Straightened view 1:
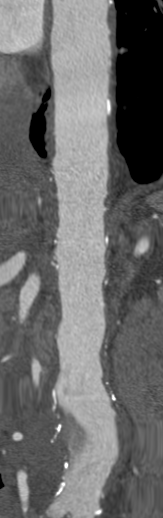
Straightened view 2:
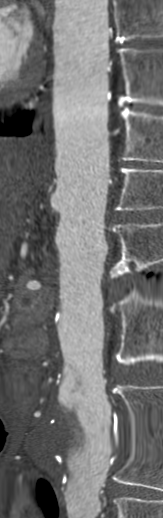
Straightened (curved planar) CT angiography reformats of the aorta in two planes at right angles.
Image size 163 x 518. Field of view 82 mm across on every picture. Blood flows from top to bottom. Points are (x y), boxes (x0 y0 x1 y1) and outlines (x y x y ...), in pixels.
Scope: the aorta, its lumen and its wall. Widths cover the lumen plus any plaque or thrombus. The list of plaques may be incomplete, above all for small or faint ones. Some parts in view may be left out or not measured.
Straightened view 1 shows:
Aorta from the descending thoracic part to the abdominal part (49 0 113 378): not aneurysmal, dissected or narrowed, greatest width here about 30 mm. Calcified plaque: (106 239); (109 106); (110 1).
Abdominal aorta (29 374 127 516): aneurysm, greatest width here about 42 mm. Lumen: outline (87 374 101 376 103 387 111 399 118 451 116 460 104 481 101 497 97 503 98 509 93 515 54 503 66 487 63 474 70 465 72 453 80 448 85 438 83 427 58 404 55 386 59 379). Non-calcified wall material: outline (47 403 57 420 47 443 59 440 63 426 56 412 59 406 84 434 69 461 62 455 60 477 39 465 40 457 29 444 37 425 44 421); outline (113 403 118 405 122 411 118 418 111 405); outline (117 422 120 422 127 441 125 458 118 461 116 459 119 452). Calcified plaque: (54 393); (58 428); (63 484); (66 465); (98 512); (113 398).
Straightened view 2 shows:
Aorta from the descending thoracic part to the abdominal part (50 0 114 376): single lumen, without aneurysm or stenosis, greatest width here about 29 mm. Non-calcified wall material: (61 362). Calcified plaque: (57 316).
Abdominal aorta (23 373 120 516): aneurysmal, up to about 41 mm wide on this picture. Lumen: (94 415). Non-calcified wall material: (58 437). Calcified plaque: (58 458); (64 480); (115 421).
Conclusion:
Aneurysm of the abdominal aorta. Calcified plaque and non-calcified plaque or thrombus.